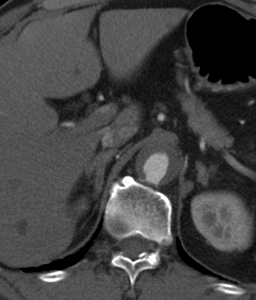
Transverse CT angiogram image through the aorta.
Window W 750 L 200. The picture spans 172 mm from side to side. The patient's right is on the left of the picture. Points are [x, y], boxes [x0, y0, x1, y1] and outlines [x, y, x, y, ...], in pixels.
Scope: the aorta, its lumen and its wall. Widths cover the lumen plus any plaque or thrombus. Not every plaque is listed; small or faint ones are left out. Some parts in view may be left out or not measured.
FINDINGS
Aorta outline [153, 142, 169, 142, 175, 144, 182, 152, 182, 165, 179, 172, 166, 182, 147, 182, 141, 178, 136, 171, 136, 155, 143, 146]: non-enhancing thickening of the wall that narrows the lumen, 33 x 28 mm. Contrast-filled lumen: outline [158, 153, 166, 156, 167, 165, 164, 174, 157, 183, 154, 183, 146, 180, 144, 165, 150, 156], on the right posterior side, 35% of the cross-section. Wall thickening: [174, 157], around most of the circumference.
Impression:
Non-enhancing wall thickening of the aorta.